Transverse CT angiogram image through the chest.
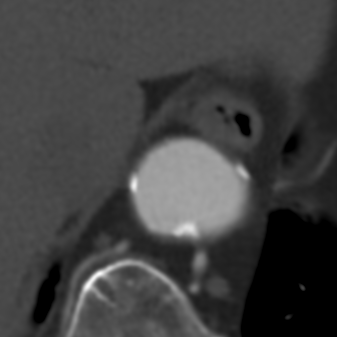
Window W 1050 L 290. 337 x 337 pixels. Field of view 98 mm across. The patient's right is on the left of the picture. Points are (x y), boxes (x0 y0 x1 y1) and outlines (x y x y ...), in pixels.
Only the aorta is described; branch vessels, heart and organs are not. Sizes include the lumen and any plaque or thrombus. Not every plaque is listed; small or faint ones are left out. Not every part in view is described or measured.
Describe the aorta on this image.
Descending aorta (130 139 251 239): mild dilatation, about 32 mm across. Calcified plaque: (134 185), on the right side; (190 228), along the posterior wall.